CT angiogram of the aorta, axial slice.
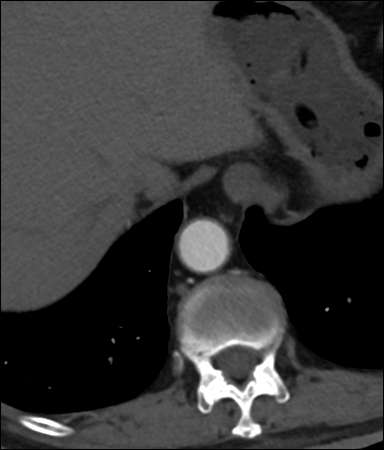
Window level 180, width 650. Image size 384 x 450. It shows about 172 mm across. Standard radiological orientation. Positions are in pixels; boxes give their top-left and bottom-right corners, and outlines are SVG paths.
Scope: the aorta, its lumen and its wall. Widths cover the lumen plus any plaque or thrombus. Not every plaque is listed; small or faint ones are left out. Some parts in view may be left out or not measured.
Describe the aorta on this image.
Aorta x1=180 y1=221 x2=227 y2=270: not aneurysmal, dissected or narrowed, about 22 mm across.